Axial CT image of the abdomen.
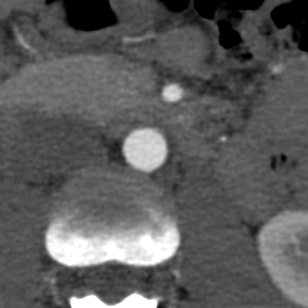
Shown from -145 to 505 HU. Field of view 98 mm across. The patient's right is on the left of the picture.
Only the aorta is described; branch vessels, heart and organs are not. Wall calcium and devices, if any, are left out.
The image passes through the abdominal aorta.
Summary:
Contrast-enhanced, arterial phase. The aortic blood measures about 380 HU. Normal aorta.